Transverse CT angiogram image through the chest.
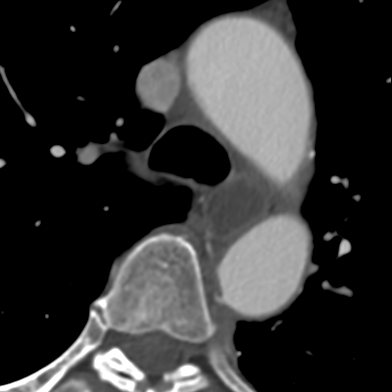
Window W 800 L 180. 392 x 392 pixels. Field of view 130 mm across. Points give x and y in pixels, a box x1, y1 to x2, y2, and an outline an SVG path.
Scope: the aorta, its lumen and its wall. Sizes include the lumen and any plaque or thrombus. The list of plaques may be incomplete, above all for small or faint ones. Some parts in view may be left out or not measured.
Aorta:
Ascending aorta outline M223 19H252L262 23L286 45L296 63L306 96V134L313 141V152L302 157L288 177L271 175L227 137L205 111L189 78V53L193 43L209 25Z: no aneurysm, dissection or stenosis, short axis about 34 mm (oblique cut).
Descending aorta outline M274 218H288L302 229L304 264L300 276L294 290L276 308L258 314L241 312L223 298V259L254 228Z: no aneurysm, dissection or stenosis, short axis about 25 mm (oblique cut). Lumen: about 310 HU.
Conclusion:
No aneurysm, dissection or stenosis here.